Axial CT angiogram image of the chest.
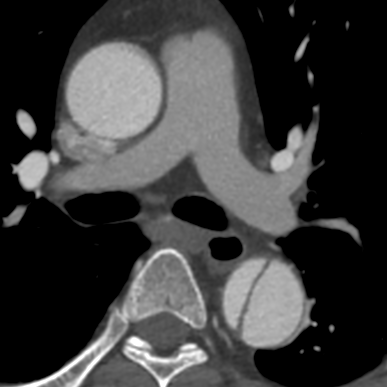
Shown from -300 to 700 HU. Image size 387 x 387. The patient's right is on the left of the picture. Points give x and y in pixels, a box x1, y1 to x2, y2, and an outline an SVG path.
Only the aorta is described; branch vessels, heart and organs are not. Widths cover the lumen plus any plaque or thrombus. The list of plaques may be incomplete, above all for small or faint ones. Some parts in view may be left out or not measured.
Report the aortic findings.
[{"segment": "ascending aorta", "location": "x1=66 y1=42 x2=162 y2=138", "finding": "no dissection or stenosis seen"},
{"segment": "descending thoracic aorta", "location": "x1=222 y1=259 x2=304 y2=347", "finding": "dissected, with a true and a false lumen", "true lumen": "(x=237, y=290), on the right anterior side", "false lumen": "outline M271 261L290 266L300 283L304 308L297 329L288 338L276 345L255 347L241 338L243 314L248 310L252 289Z, on the left posterior side, about 380 HU"}]